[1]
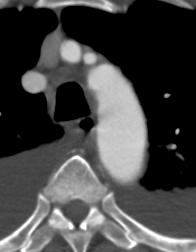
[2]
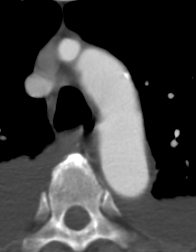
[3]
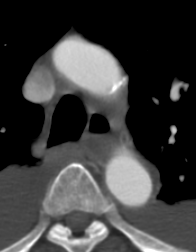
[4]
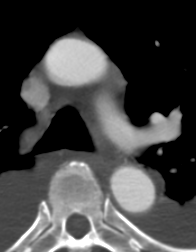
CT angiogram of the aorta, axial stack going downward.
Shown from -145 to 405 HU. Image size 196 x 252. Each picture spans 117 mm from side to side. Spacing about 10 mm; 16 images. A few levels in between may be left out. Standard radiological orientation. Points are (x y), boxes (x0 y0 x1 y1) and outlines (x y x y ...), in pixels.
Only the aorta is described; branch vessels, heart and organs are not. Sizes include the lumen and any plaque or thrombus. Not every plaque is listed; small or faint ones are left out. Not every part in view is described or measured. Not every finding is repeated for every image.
Image 4. Ascending aorta outline (64 39 81 40 99 49 105 60 104 72 97 78 81 84 61 84 56 82 49 75 46 56 58 41): not aneurysmal, dissected or narrowed, short axis about 27 mm (oblique cut). Descending aorta outline (121 167 139 169 149 178 154 188 154 198 153 202 146 209 129 211 116 199 111 187 111 178): single lumen, without aneurysm or stenosis, measuring 29 by 24 mm.
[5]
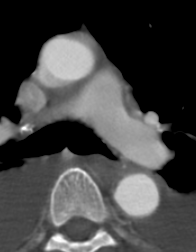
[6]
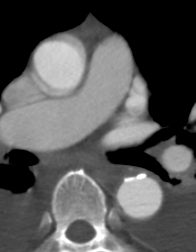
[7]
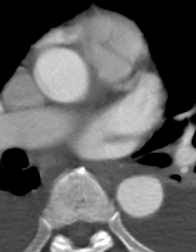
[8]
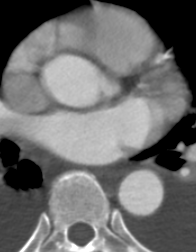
Image 5. Ascending aorta outline (58 37 73 39 85 44 92 54 92 66 80 78 69 82 60 82 56 85 47 85 42 83 39 78 41 57 44 47 51 40): single lumen, without aneurysm or stenosis, 34 x 28 mm. Descending aorta outline (134 174 144 174 149 177 157 190 157 204 147 214 129 214 115 199 116 189 122 179): single lumen, without aneurysm or stenosis, measuring 26 by 24 mm.
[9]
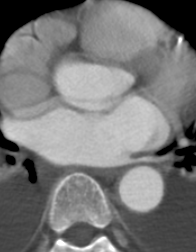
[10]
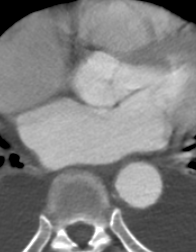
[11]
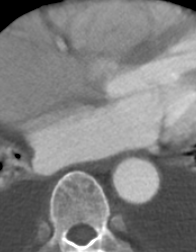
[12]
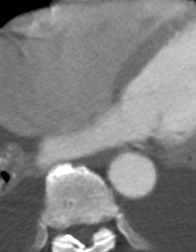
Image 9. Descending aorta outline (141 166 153 169 162 180 162 195 159 201 146 211 130 208 121 199 120 194 120 183 123 176 131 169): single lumen, without aneurysm or stenosis, measuring 27 by 26 mm.
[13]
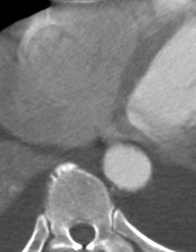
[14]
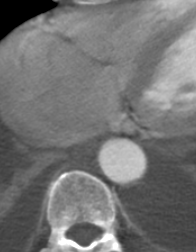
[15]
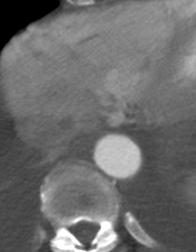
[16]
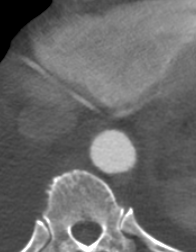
Image 15. Aorta outline (106 136 126 137 138 148 139 165 132 174 126 177 113 176 96 164 94 158 96 146): no aneurysm, dissection or stenosis, measuring 28 by 24 mm.
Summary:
No aneurysm, dissection or stenosis on these images. Aortic wall calcification.